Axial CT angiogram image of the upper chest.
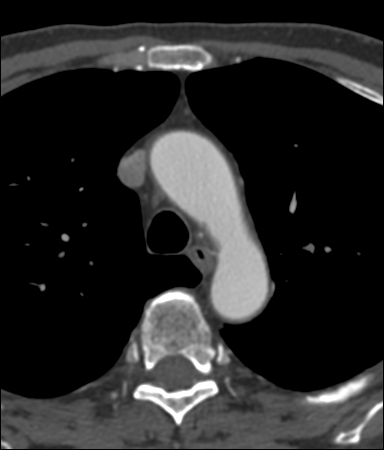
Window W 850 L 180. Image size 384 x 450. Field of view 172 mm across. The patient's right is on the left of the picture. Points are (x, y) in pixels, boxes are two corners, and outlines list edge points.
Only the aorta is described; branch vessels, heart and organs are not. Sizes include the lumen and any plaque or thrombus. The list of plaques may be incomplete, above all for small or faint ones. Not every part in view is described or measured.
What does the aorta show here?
Aortic arch: outline (170, 132) (192, 132) (206, 138) (221, 153) (233, 177) (246, 231) (261, 253) (267, 277) (264, 301) (252, 314) (244, 318) (225, 317) (213, 305) (212, 285) (218, 267) (218, 244) (203, 224) (189, 215) (162, 189) (153, 173) (150, 164) (153, 144)
- finding: not aneurysmal, dissected or narrowed
- size: seen along its length, about 30 mm in width
- lumen: near 350 HU